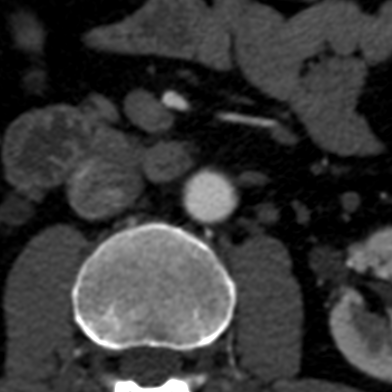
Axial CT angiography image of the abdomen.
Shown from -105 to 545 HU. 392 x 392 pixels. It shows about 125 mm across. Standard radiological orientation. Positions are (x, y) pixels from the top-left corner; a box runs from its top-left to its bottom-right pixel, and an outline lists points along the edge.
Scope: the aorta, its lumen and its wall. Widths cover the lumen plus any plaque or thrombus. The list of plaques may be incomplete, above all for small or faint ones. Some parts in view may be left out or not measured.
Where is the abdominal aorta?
(186, 174)-(231, 220).
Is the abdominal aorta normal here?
No aneurysm, dissection or stenosis.
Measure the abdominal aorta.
About 15 mm across.
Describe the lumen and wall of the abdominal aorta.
Contrast-filled lumen: near 330 HU.